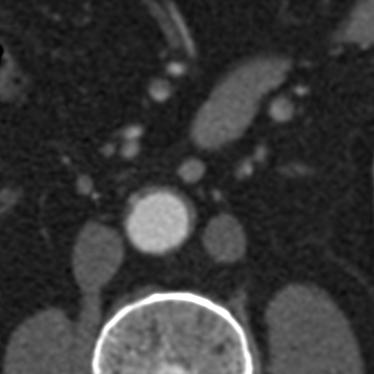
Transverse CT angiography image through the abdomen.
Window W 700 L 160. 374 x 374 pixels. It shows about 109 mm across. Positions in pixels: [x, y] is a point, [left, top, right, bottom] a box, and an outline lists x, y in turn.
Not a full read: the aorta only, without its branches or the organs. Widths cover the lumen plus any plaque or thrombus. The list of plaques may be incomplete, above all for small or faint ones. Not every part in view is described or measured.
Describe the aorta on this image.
Abdominal aorta [125, 186, 191, 252]: not aneurysmal, dissected or narrowed, measuring 20 by 19 mm.